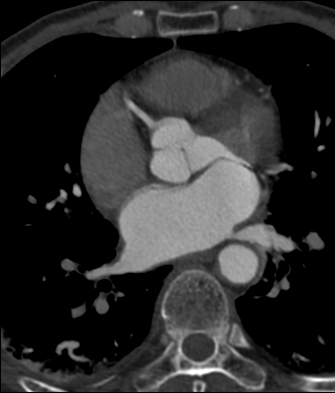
CT angiography of the chest, axial slice.
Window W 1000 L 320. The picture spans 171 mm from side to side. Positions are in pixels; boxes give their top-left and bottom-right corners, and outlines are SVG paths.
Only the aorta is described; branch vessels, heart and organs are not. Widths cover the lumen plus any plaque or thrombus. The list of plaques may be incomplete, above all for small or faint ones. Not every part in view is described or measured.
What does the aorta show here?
Descending thoracic aorta outline M229 244H243L256 254V273L249 281L229 283L224 281L217 272L216 257L219 251Z: not aneurysmal, dissected or narrowed, 22 x 20 mm. Lumen: near 450 HU.